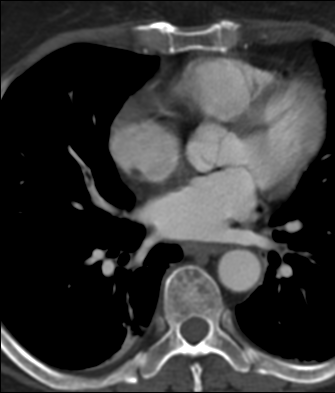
CT angiography of the chest, axial slice.
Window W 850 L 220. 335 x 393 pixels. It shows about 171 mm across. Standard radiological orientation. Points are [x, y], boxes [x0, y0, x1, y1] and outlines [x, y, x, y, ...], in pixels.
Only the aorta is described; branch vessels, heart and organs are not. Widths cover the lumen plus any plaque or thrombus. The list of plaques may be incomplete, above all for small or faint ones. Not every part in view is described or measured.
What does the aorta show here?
[{"segment": "descending thoracic aorta", "location": "[221, 252, 258, 289]", "finding": "single lumen, without aneurysm or stenosis", "size": "20 x 19 mm", "patent lumen": "near 310 HU"}]